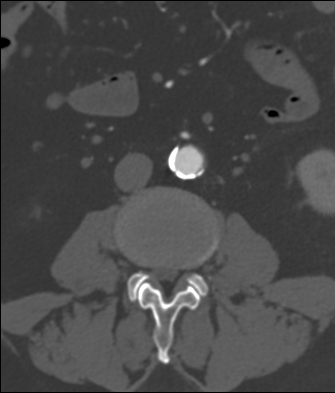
Transverse CT angiography image through the abdomen.
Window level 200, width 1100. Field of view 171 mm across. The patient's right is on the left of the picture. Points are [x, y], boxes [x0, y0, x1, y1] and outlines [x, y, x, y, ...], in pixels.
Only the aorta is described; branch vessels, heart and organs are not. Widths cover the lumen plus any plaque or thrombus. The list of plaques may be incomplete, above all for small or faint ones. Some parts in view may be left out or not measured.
Findings:
Abdominal aorta outline [187, 145, 194, 147, 205, 159, 203, 171, 193, 178, 178, 177, 168, 164, 170, 152, 175, 147]: single lumen, without aneurysm or stenosis, 20 x 17 mm. Lumen: [189, 159]. Calcified plaque: [173, 154], along the right anterior wall.
Summary:
No aneurysm, dissection or stenosis here. Atherosclerosis, with calcified plaque.